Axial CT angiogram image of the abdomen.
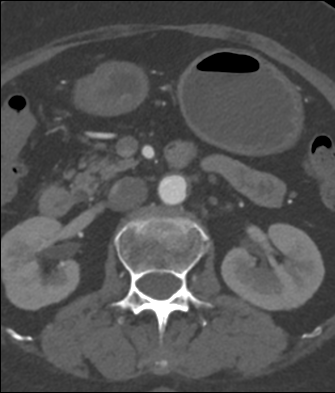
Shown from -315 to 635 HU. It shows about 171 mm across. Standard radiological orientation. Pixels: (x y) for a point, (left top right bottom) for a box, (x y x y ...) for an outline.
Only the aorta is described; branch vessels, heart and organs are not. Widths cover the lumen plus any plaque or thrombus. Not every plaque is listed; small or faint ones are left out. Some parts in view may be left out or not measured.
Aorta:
Abdominal aorta (160 177 190 202): single lumen, without aneurysm or stenosis, 17 x 13 mm. Non-calcified plaque or thrombus: (188 188), along the left wall.
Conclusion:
No aneurysm, dissection or stenosis here. Atherosclerosis, with non-calcified plaque or thrombus.